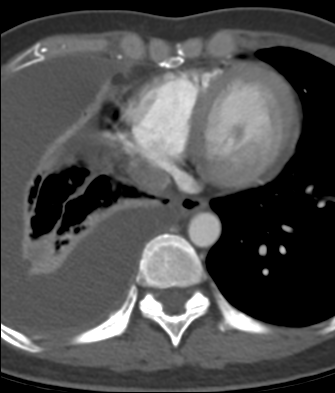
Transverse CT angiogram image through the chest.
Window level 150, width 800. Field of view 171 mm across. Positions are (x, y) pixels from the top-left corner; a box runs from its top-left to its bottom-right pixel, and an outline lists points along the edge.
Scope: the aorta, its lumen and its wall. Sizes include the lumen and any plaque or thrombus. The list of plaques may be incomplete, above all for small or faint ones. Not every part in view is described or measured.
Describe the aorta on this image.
Descending aorta: (190, 214)-(218, 245)
- finding: normal
- size: 17 x 15 mm